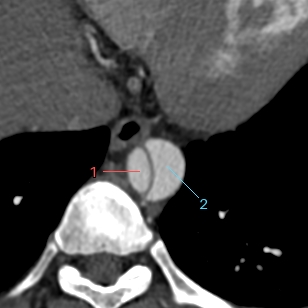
CT angiography of the chest, axial slice.
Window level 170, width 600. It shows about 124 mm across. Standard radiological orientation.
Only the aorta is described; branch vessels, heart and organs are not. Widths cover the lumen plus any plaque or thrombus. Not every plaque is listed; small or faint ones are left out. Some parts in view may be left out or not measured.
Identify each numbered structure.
1. True lumen of the descending aorta.
2. False lumen of the descending aorta.
Dissection of the descending aorta.